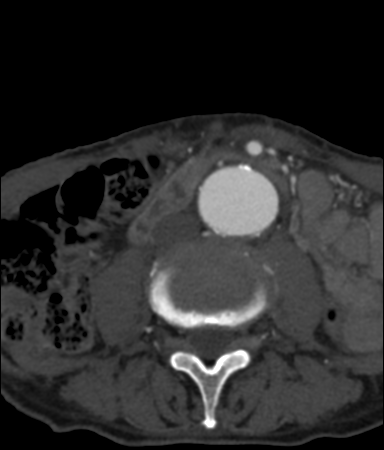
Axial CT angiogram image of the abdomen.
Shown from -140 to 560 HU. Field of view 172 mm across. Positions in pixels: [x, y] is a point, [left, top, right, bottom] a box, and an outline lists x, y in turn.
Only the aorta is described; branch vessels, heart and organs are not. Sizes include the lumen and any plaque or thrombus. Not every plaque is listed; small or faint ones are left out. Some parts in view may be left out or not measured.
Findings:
Abdominal aorta [198, 164, 278, 236]: aneurysm, measuring 37 by 32 mm. Contrast-filled lumen: about 350 HU. Wall calcification: [246, 168], along the anterior wall.
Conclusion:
Aneurysm of the abdominal aorta. Calcified plaque.